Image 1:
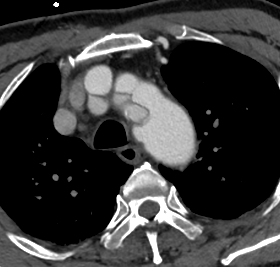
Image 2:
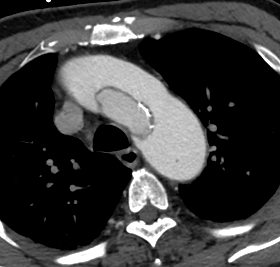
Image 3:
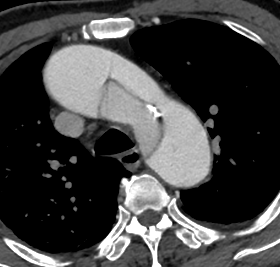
CT angiography of the aorta, axial stack going downward.
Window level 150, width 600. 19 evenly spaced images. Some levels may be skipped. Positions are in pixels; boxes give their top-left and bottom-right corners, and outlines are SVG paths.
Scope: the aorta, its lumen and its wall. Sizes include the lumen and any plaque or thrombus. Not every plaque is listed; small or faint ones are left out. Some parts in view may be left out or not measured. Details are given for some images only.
Image 2. Aortic arch outline M88 55H108L141 68L157 78L173 97L180 100L194 114L206 140L205 160L195 176L186 180H176L160 174L146 161L133 143L126 126L102 113L87 109L67 93L61 82V67L74 57Z: dissection, with two lumens. True lumen: (x=116, y=105). False lumen: (x=173, y=153), near 300 HU. Wall calcification: (x=146, y=110); (x=151, y=126).
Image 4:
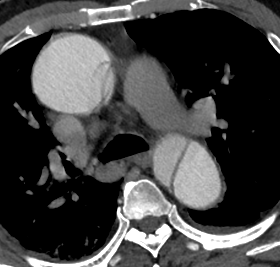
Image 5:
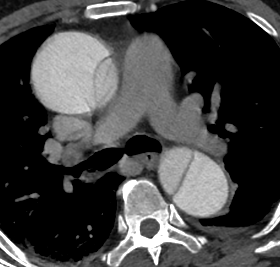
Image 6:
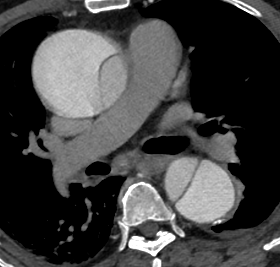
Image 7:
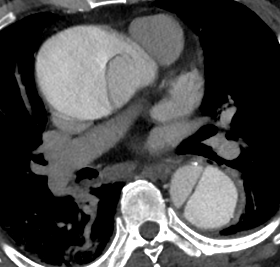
Image 5. Ascending aorta x1=31 y1=32 x2=119 y2=116: dissection. True lumen: (x=105, y=78), on the left side. False lumen: (x=63, y=71), about 290 HU. Descending thoracic aorta x1=159 y1=148 x2=234 y2=217: dissected, with a true and a false lumen. True lumen: (x=172, y=164), on the right anterior side. False lumen: (x=200, y=188), near 290 HU. Non-calcified plaque or thrombus: (x=231, y=194), on the left side.
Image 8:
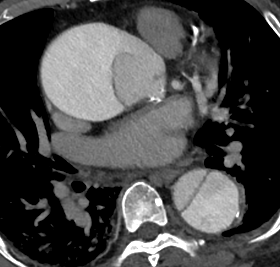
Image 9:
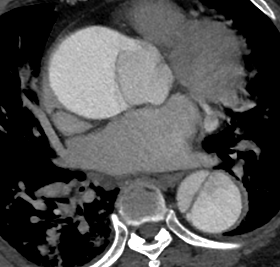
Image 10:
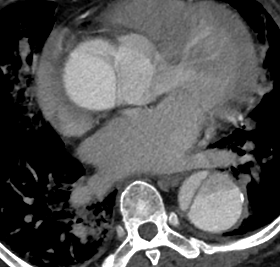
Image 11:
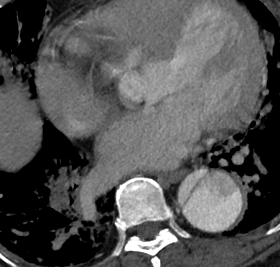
Image 9. Descending thoracic aorta x1=176 y1=170 x2=247 y2=233: dissection. True lumen: (x=187, y=191), along the right anterior wall. False lumen: (x=217, y=205), about 270 HU. Non-calcified plaque or thrombus: (x=244, y=198), along the left wall.
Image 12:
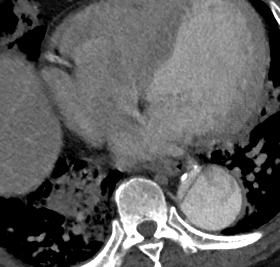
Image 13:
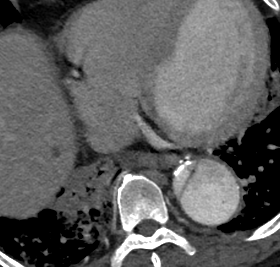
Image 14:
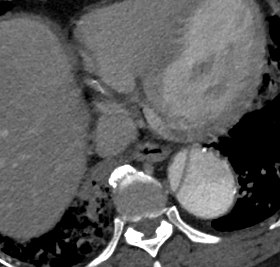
Image 12. Descending thoracic aorta x1=177 y1=162 x2=246 y2=230: dissection, with two lumens. True lumen: (x=195, y=178), along the right anterior wall. False lumen: (x=217, y=202), near 260 HU. Wall calcification: (x=184, y=176), on the right anterior side; (x=195, y=167), along the right anterior wall.
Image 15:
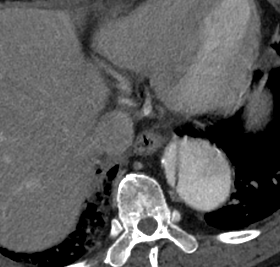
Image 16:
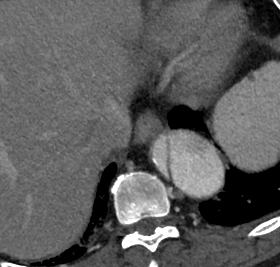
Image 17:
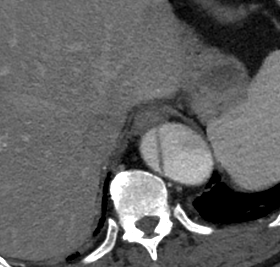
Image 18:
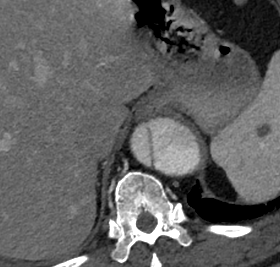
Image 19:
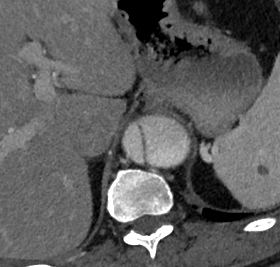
Image 18. Descending thoracic aorta x1=131 y1=117 x2=202 y2=174: dissection, with two lumens. True lumen: (x=143, y=145), on the right side. False lumen: (x=176, y=150), along the left wall, about 240 HU.
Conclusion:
Dissection of the ascending aorta, aortic arch and descending thoracic aorta, seen from images 1 to 19, widest on image 5. Aortic wall calcification.